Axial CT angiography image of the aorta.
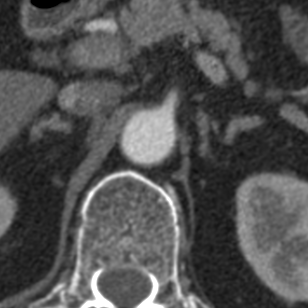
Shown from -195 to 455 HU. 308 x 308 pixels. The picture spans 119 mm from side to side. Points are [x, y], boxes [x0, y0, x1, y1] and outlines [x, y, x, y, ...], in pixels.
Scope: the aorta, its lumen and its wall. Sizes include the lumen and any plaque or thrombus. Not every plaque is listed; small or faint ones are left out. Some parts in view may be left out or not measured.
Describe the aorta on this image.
Aorta [124, 113, 173, 162]: no aneurysm, dissection or stenosis, measuring 21 by 18 mm.